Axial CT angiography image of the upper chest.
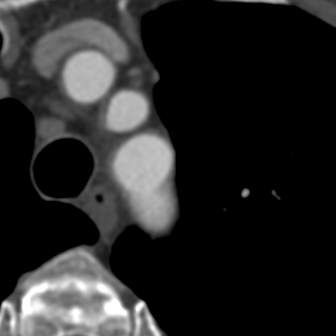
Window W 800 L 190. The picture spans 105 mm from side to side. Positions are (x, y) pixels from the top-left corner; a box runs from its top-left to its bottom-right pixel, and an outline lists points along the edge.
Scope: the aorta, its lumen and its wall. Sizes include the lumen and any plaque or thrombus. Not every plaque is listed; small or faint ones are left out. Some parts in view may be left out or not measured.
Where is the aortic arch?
(112, 134)-(172, 227).
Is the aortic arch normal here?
Single lumen, without aneurysm or stenosis.
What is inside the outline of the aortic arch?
Lumen: near 370 HU.
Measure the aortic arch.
Only partly in this plane.